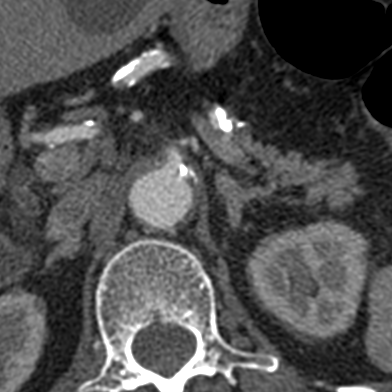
CT angiography of the abdomen, axial slice.
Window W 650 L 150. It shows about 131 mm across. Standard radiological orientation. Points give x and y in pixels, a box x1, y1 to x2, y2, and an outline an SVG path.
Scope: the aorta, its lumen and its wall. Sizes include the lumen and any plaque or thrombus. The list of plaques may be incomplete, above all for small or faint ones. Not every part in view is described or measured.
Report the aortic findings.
Abdominal aorta outline M170 153H178L194 171L200 202L188 222L174 230H164L135 213L131 188L148 169L160 165Z: single lumen, without aneurysm or stenosis, 25 x 22 mm. Contrast-filled lumen: (x=161, y=197), about 260 HU. Non-calcified plaque or thrombus: (x=195, y=197), along the left wall. Wall calcification: (x=183, y=170), along the left anterior wall.